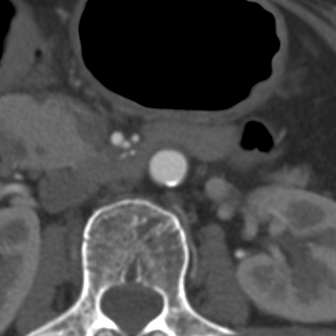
CT angiography of the abdomen, axial slice.
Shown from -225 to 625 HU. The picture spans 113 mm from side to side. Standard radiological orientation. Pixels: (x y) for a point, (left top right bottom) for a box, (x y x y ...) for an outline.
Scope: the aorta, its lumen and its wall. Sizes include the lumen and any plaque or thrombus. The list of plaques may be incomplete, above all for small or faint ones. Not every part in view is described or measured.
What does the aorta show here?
[{"segment": "abdominal aorta", "location": "outline (162 149 178 151 186 159 186 172 176 186 160 184 150 174 150 159)", "finding": "no aneurysm, dissection or stenosis", "size": "diameter about 13 mm", "wall calcification": "(172 183), on the posterior side"}]